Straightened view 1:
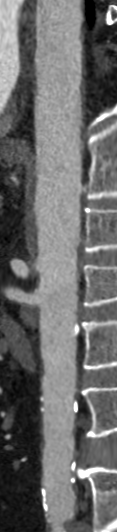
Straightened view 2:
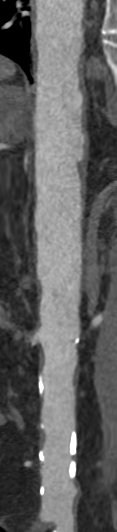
Straightened (curved planar) CT angiography reformats of the aorta in two planes at right angles.
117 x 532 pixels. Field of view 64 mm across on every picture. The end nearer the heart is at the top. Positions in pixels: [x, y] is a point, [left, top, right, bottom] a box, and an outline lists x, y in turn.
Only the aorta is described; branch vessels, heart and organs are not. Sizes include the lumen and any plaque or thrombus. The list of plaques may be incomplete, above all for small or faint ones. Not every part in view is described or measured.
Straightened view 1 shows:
Aorta from the descending thoracic part to the abdominal part [32, 0, 84, 531]: not aneurysmal, dissected or narrowed, greatest width here about 25 mm. Non-calcified wall material: [43, 443]; [49, 528]; [66, 526]. Calcified plaque: [45, 506]; [72, 480]; [73, 465]; [75, 408]; [76, 329].
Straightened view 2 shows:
Aorta from the descending thoracic part to the abdominal part [30, 0, 86, 531]: no aneurysm, dissection or stenosis, greatest width here about 27 mm. Non-calcified wall material: [80, 75]; [81, 166]. Calcified plaque: [41, 386]; [72, 471]; [73, 449].
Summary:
No aneurysm, dissection or stenosis here. Atherosclerosis, with calcified plaque and non-calcified plaque or thrombus.